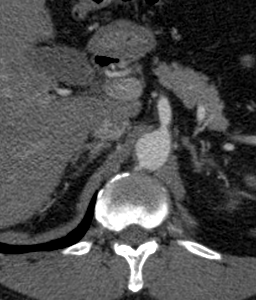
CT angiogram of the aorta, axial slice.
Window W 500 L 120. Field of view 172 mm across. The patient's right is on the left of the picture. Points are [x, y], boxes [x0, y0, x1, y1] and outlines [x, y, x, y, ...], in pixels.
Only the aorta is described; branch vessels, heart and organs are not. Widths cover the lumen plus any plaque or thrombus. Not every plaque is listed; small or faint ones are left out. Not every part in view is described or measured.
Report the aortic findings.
Aorta outline [153, 132, 160, 132, 169, 139, 169, 149, 166, 159, 164, 163, 155, 170, 138, 168, 134, 159, 136, 144, 145, 134]: single lumen, without aneurysm or stenosis, about 23 mm wide, cut at a slant. Lumen: about 200 HU.